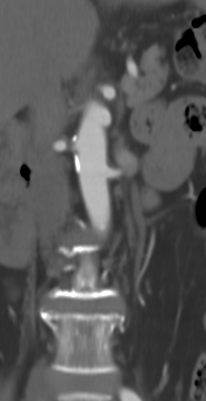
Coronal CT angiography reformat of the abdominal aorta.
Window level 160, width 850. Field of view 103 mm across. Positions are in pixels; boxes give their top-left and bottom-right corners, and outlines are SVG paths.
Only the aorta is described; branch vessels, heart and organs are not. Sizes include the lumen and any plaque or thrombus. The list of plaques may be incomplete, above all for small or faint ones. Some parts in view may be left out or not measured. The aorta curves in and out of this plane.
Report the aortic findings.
Abdominal aorta: x1=73 y1=102 x2=109 y2=231
- finding: single lumen, without aneurysm or stenosis
- size: greatest width here about 15 mm
- calcified plaque: (x=74, y=138); (x=77, y=163)